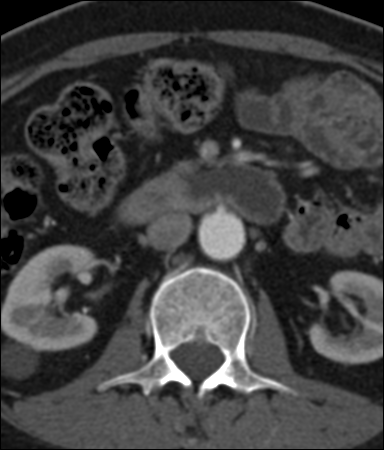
CT angiogram of the abdomen, axial slice.
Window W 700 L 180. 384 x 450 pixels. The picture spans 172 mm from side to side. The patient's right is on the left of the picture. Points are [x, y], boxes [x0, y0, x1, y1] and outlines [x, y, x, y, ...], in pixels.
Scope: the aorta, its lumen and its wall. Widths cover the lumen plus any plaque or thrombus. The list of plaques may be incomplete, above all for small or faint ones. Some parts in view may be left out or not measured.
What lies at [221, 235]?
Contrast-filled lumen of the abdominal aorta.
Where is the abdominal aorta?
[200, 210, 243, 258].
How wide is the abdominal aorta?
22 x 20 mm.
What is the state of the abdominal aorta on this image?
Not aneurysmal, dissected or narrowed.
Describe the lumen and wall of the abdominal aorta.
Contrast-filled lumen: near 310 HU.